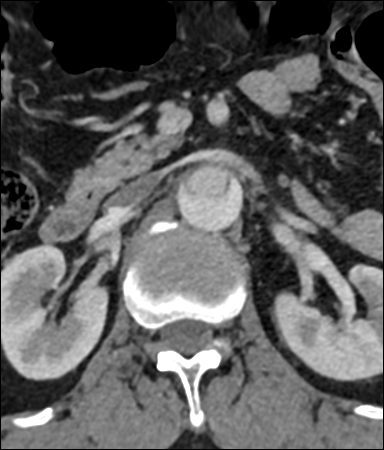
CT angiogram of the aorta, axial slice.
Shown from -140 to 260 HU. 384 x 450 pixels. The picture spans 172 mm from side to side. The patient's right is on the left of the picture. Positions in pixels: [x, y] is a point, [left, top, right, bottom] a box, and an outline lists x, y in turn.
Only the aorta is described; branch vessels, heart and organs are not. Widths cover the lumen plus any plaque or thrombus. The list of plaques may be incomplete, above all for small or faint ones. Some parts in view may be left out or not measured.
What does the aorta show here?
[{"segment": "aorta", "location": "[179, 168, 240, 230]", "finding": "dissection, with two lumens", "size": "diameter about 28 mm", "true lumen": "outline [203, 168, 227, 171, 222, 191, 216, 194, 198, 194, 191, 190, 192, 186, 188, 185, 189, 179], along the anterior wall, near 130 HU", "false lumen": "[209, 212], along the posterior wall, about 160 HU"}]